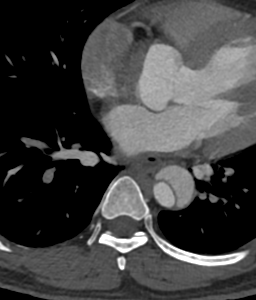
CT angiogram of the chest, axial slice.
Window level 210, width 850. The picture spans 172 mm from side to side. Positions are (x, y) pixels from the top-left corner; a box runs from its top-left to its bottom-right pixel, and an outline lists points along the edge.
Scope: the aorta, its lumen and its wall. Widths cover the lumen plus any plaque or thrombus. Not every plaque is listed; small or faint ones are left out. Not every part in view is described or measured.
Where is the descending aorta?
(154, 166)-(192, 206).
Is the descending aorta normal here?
Dissection.
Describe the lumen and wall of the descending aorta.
True lumen: outline (159, 182) (168, 185) (172, 191) (174, 203) (171, 206) (162, 205) (155, 197) (154, 185), on the right posterior side, near 340 HU. False lumen: outline (169, 166) (177, 166) (184, 169) (192, 180) (190, 198) (182, 206) (177, 205) (178, 197) (169, 180) (163, 177) (157, 178) (157, 174) (162, 169), on the left anterior side, about 260 HU.
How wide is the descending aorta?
Measuring 28 by 26 mm.